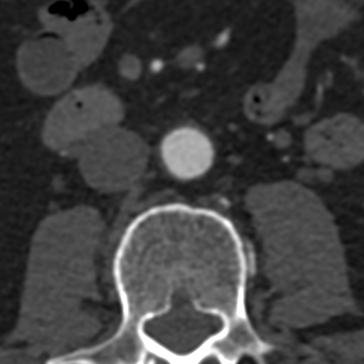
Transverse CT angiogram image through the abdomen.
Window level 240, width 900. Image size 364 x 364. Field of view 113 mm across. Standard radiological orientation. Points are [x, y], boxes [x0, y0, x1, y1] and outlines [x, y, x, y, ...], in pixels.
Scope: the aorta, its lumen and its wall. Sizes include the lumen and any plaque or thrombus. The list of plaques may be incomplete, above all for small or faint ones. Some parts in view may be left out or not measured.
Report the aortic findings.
Abdominal aorta [162, 128, 210, 177]: no aneurysm, dissection or stenosis, about 16 mm across.